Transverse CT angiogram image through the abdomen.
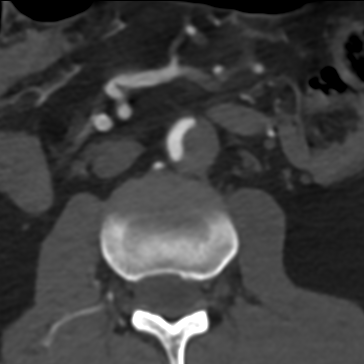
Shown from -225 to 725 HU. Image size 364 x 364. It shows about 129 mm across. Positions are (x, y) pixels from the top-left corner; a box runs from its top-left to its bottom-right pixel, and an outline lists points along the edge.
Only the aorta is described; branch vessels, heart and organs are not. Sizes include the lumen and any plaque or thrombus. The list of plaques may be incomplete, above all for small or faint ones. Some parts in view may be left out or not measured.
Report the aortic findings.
Abdominal aorta (167, 119)-(217, 169): dissected, with a true and a false lumen, measuring 19 by 18 mm. True lumen: outline (181, 119) (192, 119) (194, 124) (183, 133) (182, 149) (173, 159) (169, 155) (167, 137), on the right anterior side. False lumen: (200, 146), about 60 HU.